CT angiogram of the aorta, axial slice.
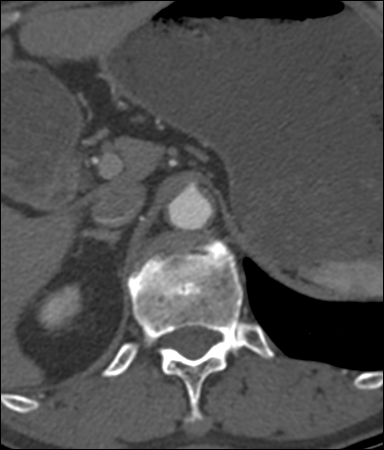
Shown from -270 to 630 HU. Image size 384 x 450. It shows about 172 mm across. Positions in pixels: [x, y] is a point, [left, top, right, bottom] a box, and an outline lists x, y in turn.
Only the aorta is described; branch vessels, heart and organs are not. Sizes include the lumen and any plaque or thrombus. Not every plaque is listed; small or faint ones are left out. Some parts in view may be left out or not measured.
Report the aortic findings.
Aorta: outline [186, 188, 201, 189, 212, 197, 212, 212, 200, 227, 183, 228, 171, 221, 170, 204]
- finding: no aneurysm, dissection or stenosis
- size: measuring 21 by 17 mm
- lumen: near 330 HU